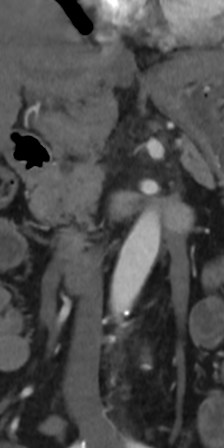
CT angiography of the abdomen, coronal view.
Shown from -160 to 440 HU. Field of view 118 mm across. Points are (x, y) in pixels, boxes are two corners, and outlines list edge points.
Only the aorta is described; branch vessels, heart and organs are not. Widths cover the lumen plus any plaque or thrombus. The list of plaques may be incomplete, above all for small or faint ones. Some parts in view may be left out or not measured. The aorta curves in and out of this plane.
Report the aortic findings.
Abdominal aorta: outline (147, 208) (162, 208) (158, 214) (164, 222) (164, 247) (159, 251) (161, 256) (156, 259) (143, 287) (133, 298) (130, 313) (123, 317) (123, 321) (115, 321) (109, 317) (112, 313) (109, 306) (112, 301) (111, 281) (122, 246) (134, 222)
- finding: no aneurysm, dissection or stenosis
- size: greatest width here about 19 mm
- non-calcified wall material: (161, 242), near 40 HU
- wall calcification: (126, 312)